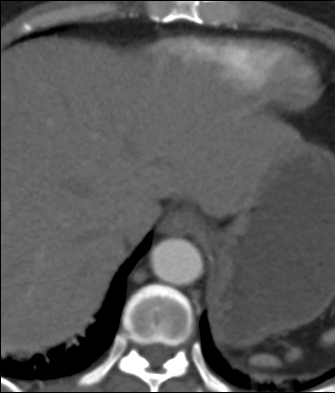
Transverse CT angiography image through the chest.
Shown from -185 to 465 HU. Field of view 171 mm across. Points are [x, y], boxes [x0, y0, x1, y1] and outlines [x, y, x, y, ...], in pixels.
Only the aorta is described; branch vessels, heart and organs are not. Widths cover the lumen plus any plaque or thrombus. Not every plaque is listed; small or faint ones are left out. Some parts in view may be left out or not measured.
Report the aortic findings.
Descending aorta: outline [169, 241, 185, 242, 197, 253, 199, 270, 189, 281, 174, 282, 157, 273, 153, 253, 160, 245]
- finding: unremarkable
- size: measuring 25 by 21 mm